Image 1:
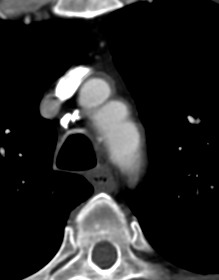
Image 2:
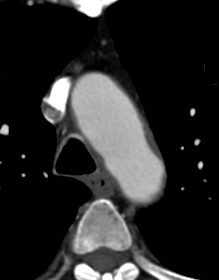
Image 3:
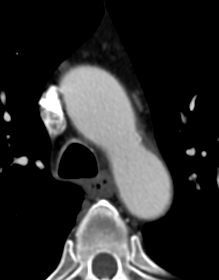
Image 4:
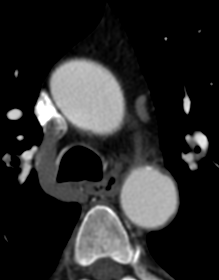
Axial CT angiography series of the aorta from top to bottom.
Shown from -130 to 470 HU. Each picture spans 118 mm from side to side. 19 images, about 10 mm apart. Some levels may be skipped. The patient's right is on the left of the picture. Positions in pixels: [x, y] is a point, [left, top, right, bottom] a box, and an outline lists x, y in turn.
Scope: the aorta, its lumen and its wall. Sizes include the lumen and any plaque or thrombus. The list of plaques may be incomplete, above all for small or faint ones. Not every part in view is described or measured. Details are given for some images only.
Image 1. Aortic arch outline [91, 76, 102, 76, 109, 81, 110, 98, 119, 100, 125, 105, 128, 118, 137, 129, 140, 136, 140, 152, 139, 168, 135, 171, 124, 168, 111, 157, 100, 139, 100, 131, 91, 116, 91, 112, 79, 102, 79, 85]: no aneurysm, dissection or stenosis, only partly in this plane.
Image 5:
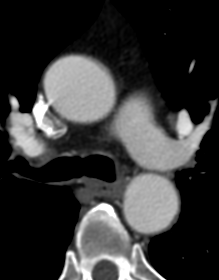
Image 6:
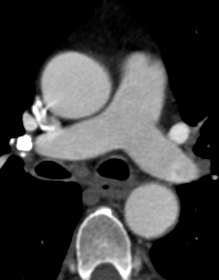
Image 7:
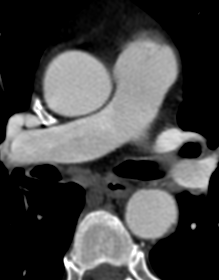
Image 5. Ascending aorta [44, 54, 114, 122]: borderline calibre; not dissected or narrowed, measuring 39 by 36 mm. Descending aorta [124, 175, 176, 232]: no aneurysm, dissection or stenosis, about 30 mm across.
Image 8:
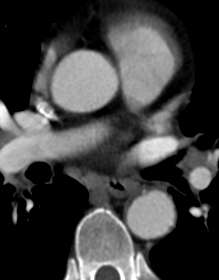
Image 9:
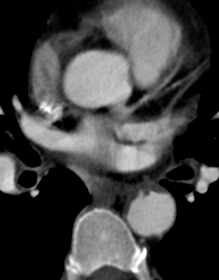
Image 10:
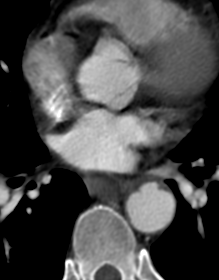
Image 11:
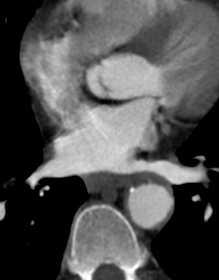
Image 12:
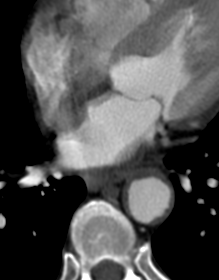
Image 9. Proximal ascending aorta [55, 50, 130, 105]: single lumen, without dissection or stenosis; this cut does not show the true width, about 30 mm wide, cut at a slant. Descending aorta [128, 186, 173, 234]: not aneurysmal, dissected or narrowed, measuring 27 by 25 mm. Non-calcified wall material: [139, 191], on the anterior side.
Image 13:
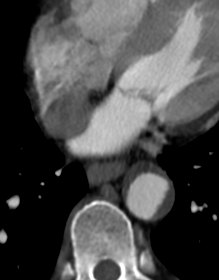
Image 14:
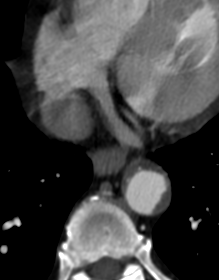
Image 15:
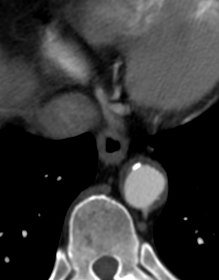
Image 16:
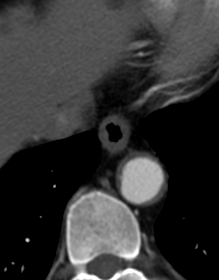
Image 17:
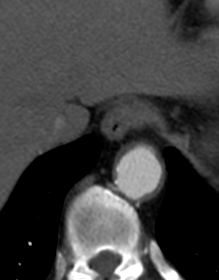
Image 14. Descending aorta [124, 161, 170, 213]: no aneurysm, dissection or stenosis, measuring 29 by 25 mm. Contrast-filled lumen: [145, 190]. Non-calcified wall material: [144, 165], along the anterior wall; [165, 200], along the left posterior wall.
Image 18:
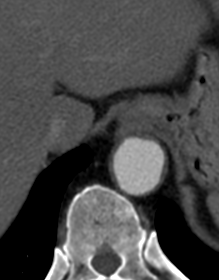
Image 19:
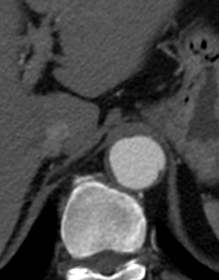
Image 18. Aorta [111, 139, 164, 193]: wider than usual, diameter about 29 mm.
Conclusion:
Mild dilatation of the descending aorta, seen from images 4 to 19. Borderline calibre of the ascending aorta, seen from images 4 to 10. No dissection or stenosis on these images. Atherosclerosis, with calcified and non-calcified wall material.